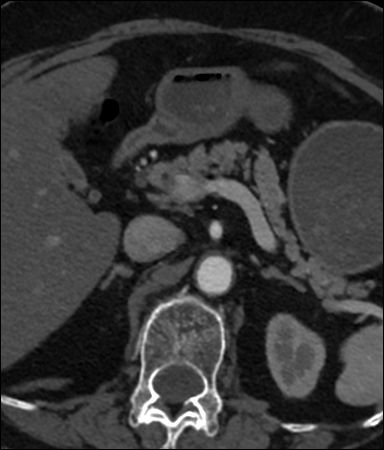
Transverse CT angiogram image through the aorta.
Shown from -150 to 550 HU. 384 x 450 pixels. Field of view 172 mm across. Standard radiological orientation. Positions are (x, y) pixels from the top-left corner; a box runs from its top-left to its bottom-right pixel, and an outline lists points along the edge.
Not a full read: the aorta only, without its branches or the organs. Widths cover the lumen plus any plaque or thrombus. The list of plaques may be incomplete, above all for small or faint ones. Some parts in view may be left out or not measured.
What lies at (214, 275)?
Contrast-filled lumen of the aorta.
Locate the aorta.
(197, 257)-(231, 293).
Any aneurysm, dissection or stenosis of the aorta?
No aneurysm, dissection or stenosis.
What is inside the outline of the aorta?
Contrast-filled lumen: near 330 HU.
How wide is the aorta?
About 16 mm across.